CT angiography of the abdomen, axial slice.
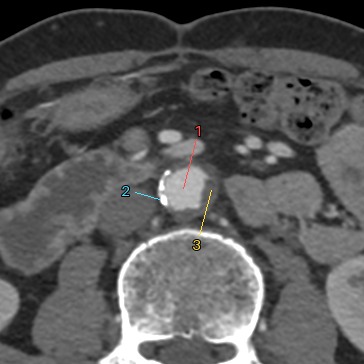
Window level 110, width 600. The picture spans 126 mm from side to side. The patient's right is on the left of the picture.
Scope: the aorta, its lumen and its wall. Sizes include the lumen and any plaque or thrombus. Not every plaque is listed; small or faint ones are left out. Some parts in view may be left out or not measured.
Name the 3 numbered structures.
1. Contrast-filled lumen of the abdominal aorta.
2. Calcified plaque in the abdominal aorta.
3. Non-calcified wall material in the abdominal aorta.
No aneurysm, dissection or stenosis here. Atherosclerosis, with calcified and non-calcified wall material.